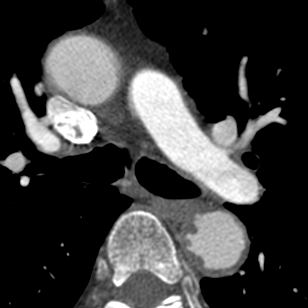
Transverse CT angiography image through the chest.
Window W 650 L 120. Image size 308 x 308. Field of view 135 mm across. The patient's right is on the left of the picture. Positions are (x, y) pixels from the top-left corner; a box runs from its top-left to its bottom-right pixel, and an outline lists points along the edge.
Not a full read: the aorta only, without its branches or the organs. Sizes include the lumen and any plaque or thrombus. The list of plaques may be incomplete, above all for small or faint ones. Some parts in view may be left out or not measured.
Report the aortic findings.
Ascending aorta: outline (79, 35) (100, 41) (116, 59) (114, 89) (108, 97) (91, 107) (75, 107) (69, 95) (46, 70) (46, 60) (52, 48) (65, 38)
- finding: single lumen, without aneurysm or stenosis
- size: measuring 33 by 28 mm
Descending aorta: outline (204, 211) (225, 212) (231, 215) (241, 228) (244, 248) (238, 258) (225, 268) (201, 268) (195, 265) (185, 252) (185, 228) (195, 215)
- finding: no aneurysm, dissection or stenosis
- size: 27 x 26 mm
- patent lumen: (218, 241), about 260 HU
- non-calcified wall material: (187, 242), on the right side; outline (191, 219) (198, 229) (196, 233) (186, 235) (184, 231), on the right anterior side; outline (186, 250) (199, 255) (204, 261) (204, 268) (195, 265) (188, 258), on the right posterior side